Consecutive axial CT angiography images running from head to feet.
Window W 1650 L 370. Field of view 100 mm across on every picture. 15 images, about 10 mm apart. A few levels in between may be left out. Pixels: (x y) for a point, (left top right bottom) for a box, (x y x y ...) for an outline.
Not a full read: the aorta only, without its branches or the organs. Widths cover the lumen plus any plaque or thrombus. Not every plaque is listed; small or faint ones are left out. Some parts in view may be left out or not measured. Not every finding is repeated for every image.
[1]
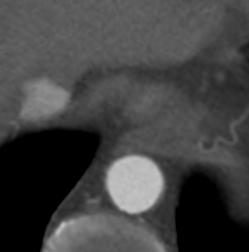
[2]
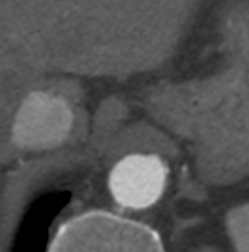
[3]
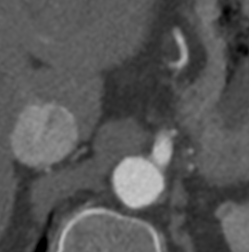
Image 2. Aorta outline (129 154 157 154 168 161 163 190 147 207 122 207 109 187 110 172): single lumen, without aneurysm or stenosis, 25 x 21 mm.
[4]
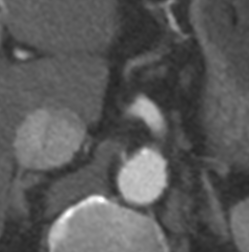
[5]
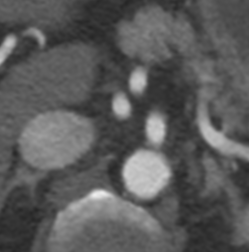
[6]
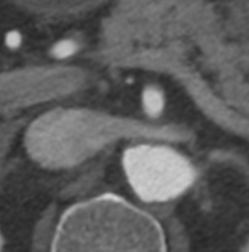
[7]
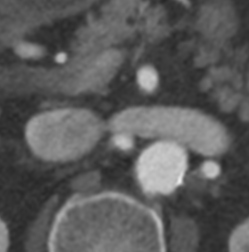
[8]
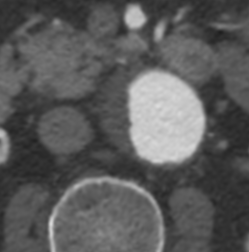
Image 8. Abdominal aorta outline (146 71 163 71 178 76 201 101 205 129 195 151 181 162 154 163 140 158 131 150 119 147 107 135 100 119 100 92 113 79 134 78): aneurysmal dilatation, measuring 44 by 36 mm. Contrast-filled lumen: (166 119), along the left wall. Non-calcified wall material: (114 107), along the right wall.
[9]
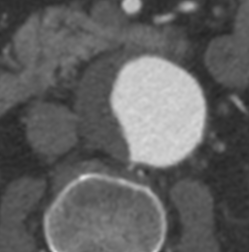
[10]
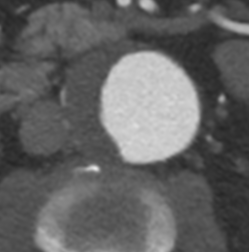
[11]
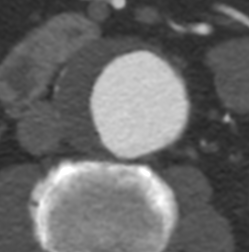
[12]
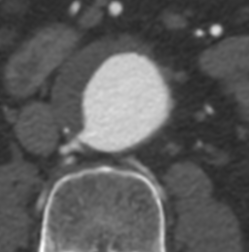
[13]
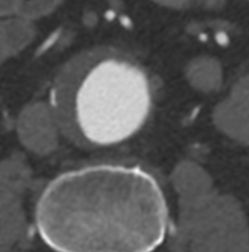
Image 9. Abdominal aorta outline (111 54 159 56 184 69 198 83 205 100 203 135 191 152 173 165 154 167 143 162 131 162 122 155 98 147 80 128 75 116 77 84 95 61): aneurysmal dilatation, short axis about 44 mm (oblique cut). Contrast-filled lumen: (157 100), on the left side. Non-calcified wall material: (95 110), along the right wall.
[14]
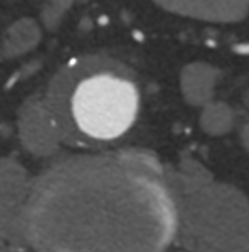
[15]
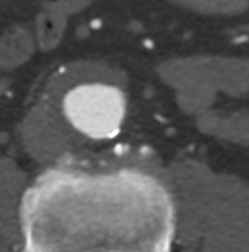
Image 15. Abdominal aorta outline (79 58 102 59 111 64 123 78 126 103 121 132 114 137 73 137 65 133 50 114 49 89 54 74 70 61): aneurysm, diameter about 33 mm. Contrast-filled lumen: (93 108), on the left posterior side. Non-calcified wall material: (87 71), along the right anterior wall. Calcified plaque: (115 132), along the left posterior wall.
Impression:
Aneurysm of the abdominal aorta, seen from images 8 to 15, widest on image 12 (short axis about 47 mm). Calcified and non-calcified wall material.